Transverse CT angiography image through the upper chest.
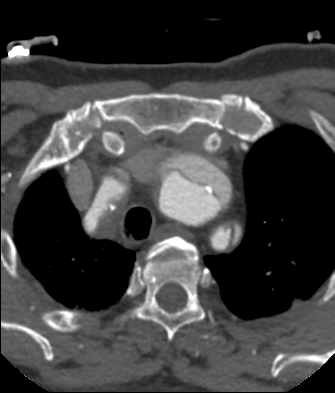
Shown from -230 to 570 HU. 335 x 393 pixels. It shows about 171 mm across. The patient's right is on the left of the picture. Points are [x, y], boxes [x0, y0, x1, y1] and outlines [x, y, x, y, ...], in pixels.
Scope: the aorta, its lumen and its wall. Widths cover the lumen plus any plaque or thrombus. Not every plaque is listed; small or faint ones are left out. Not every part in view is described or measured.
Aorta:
Aortic arch [159, 155, 230, 220]: dissection, 37 x 34 mm. True lumen: outline [163, 170, 176, 173, 203, 187, 216, 198, 221, 205, 220, 209, 215, 214, 189, 220, 178, 220, 167, 216, 159, 206], along the right posterior wall. False lumen: [193, 168], along the left anterior wall, near 270 HU.
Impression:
Dissection of the aortic arch.